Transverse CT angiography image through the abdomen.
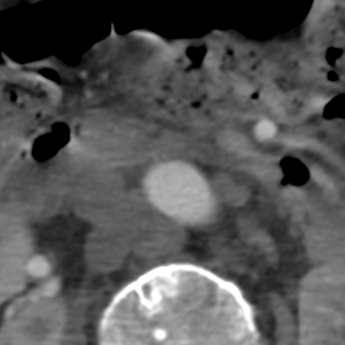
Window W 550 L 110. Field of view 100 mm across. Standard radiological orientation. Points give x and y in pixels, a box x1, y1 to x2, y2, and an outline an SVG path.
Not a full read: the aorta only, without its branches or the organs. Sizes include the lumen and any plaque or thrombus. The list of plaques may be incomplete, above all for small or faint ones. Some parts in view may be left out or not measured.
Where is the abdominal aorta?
Outline M162 163H185L206 182L211 212L203 222H180L147 198L145 177Z.
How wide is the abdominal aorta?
Short axis about 16 mm (oblique cut).
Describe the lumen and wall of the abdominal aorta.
Patent lumen: about 200 HU.
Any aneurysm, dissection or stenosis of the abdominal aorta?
No aneurysm, dissection or stenosis.